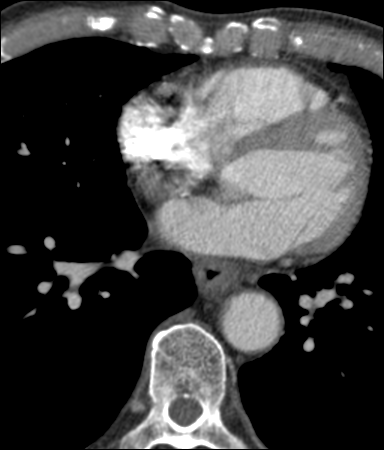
CT angiography of the chest, axial slice.
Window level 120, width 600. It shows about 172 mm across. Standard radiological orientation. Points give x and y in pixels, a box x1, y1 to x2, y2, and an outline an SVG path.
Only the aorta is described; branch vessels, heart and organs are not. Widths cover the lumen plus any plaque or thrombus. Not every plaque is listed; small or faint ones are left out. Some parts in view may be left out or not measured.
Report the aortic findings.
Descending thoracic aorta x1=225 y1=294 x2=278 y2=348: no aneurysm, dissection or stenosis, 25 x 24 mm.